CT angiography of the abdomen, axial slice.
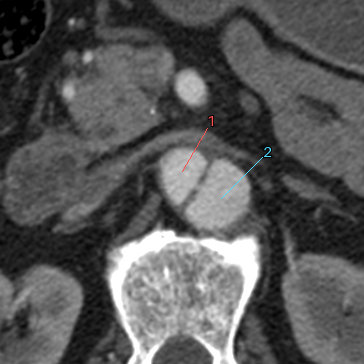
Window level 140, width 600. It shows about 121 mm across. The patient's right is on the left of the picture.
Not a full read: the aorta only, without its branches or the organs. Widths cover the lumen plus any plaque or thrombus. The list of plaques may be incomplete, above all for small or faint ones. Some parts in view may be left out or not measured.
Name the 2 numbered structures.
1. True lumen of the abdominal aorta.
2. False lumen of the abdominal aorta.
Dissection of the abdominal aorta.